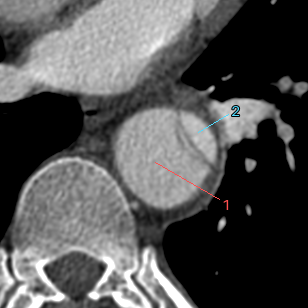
Transverse CT angiogram image through the chest.
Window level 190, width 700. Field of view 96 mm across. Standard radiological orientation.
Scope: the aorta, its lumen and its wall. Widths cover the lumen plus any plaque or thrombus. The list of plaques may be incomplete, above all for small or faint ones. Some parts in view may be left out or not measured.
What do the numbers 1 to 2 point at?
1. False lumen of the descending aorta.
2. True lumen of the descending aorta.
Dissection of the descending aorta.